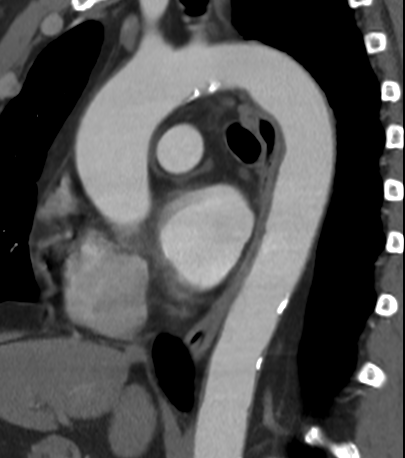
Oblique sagittal (candy-cane) CT angiography reformat of the thoracic aorta.
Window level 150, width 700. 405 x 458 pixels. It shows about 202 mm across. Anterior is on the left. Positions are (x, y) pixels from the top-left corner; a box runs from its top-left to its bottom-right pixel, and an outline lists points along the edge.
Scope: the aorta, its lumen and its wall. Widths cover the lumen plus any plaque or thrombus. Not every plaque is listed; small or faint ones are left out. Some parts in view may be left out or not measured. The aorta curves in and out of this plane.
Aorta:
Aorta from the ascending part to the descending thoracic part (77, 42)-(331, 457): single lumen, without aneurysm or stenosis, greatest width here about 34 mm. Calcified plaque: (196, 93); (212, 88); (258, 364); (282, 306).
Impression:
No aneurysm, dissection or stenosis here. Atherosclerosis, with calcified plaque.